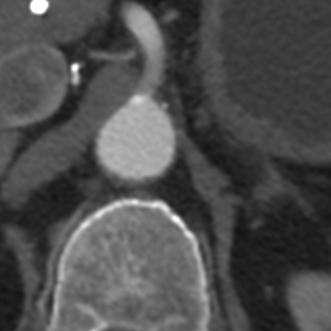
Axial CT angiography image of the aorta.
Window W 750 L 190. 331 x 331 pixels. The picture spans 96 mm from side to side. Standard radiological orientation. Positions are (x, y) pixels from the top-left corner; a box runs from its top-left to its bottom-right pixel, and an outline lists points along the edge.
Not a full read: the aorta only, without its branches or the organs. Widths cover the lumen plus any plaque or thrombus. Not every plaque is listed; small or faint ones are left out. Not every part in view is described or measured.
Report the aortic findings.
[{"segment": "aorta", "location": "(99, 95)-(171, 177)", "finding": "not aneurysmal, dissected or narrowed", "size": "about 22 mm across", "patent lumen": "near 310 HU"}]